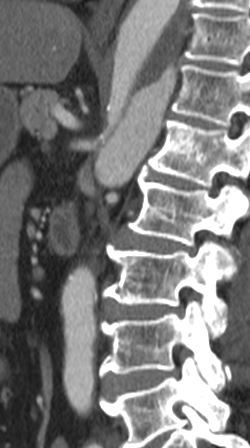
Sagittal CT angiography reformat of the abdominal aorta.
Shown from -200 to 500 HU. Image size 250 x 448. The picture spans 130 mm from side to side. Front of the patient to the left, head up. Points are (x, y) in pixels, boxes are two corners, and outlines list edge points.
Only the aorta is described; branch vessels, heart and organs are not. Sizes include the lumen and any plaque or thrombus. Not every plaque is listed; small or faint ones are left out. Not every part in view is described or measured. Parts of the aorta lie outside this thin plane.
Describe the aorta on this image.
Aorta from the descending thoracic part to the abdominal part: outline (129, 0) (187, 0) (184, 3) (191, 5) (184, 15) (186, 32) (178, 43) (175, 81) (159, 130) (128, 179) (108, 185) (99, 180) (95, 168) (99, 152) (83, 148) (83, 142) (96, 142) (103, 135) (117, 29)
- finding: dissected, with a true and a false lumen
- size: greatest width here about 32 mm
- true lumen: outline (137, 0) (179, 0) (179, 4) (135, 75) (129, 95) (126, 97) (126, 103) (119, 116) (120, 121) (107, 136) (104, 136) (103, 132) (108, 126) (108, 111) (112, 104) (109, 99) (112, 90) (113, 53) (117, 47) (117, 36) (130, 9)
- false lumen: outline (171, 66) (175, 77) (173, 88) (168, 92) (154, 140) (127, 180) (121, 184) (104, 184) (95, 168) (101, 148) (120, 128) (132, 97) (145, 87) (156, 84), about 230 HU
- non-calcified wall material: (131, 4); outline (180, 0) (187, 0) (184, 3) (189, 6) (184, 15) (187, 19) (186, 32) (178, 43) (176, 63) (168, 66) (156, 83) (138, 90) (128, 100) (136, 75) (144, 60) (148, 61) (147, 55) (165, 26) (170, 25) (168, 22)
Abdominal aorta: (61, 267)-(95, 394)
- finding: single lumen, without aneurysm or stenosis
- size: up to about 16 mm wide on this picture